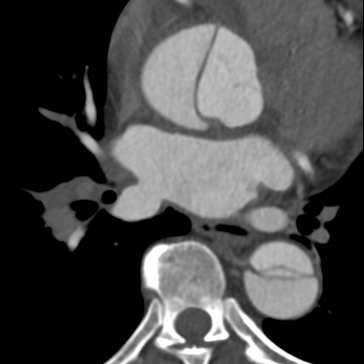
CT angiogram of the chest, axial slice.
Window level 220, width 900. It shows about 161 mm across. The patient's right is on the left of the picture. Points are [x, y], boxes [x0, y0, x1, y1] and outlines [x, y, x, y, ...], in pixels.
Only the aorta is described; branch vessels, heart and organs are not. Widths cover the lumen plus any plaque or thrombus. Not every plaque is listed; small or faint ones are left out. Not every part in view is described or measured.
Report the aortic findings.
Proximal ascending aorta [143, 27, 262, 127]: dissected, with a true and a false lumen, short axis about 45 mm (oblique cut). True lumen: outline [219, 28, 225, 28, 242, 39, 253, 53, 262, 107, 248, 123, 228, 126, 218, 117, 207, 117, 198, 108, 199, 82, 210, 54, 210, 50, 204, 50, 202, 45, 209, 42, 210, 50], along the left wall. False lumen: [169, 75], on the right side, about 380 HU.
Descending thoracic aorta [245, 242, 316, 318]: dissected, with a true and a false lumen, about 33 mm across. True lumen: outline [273, 242, 296, 246, 309, 259, 312, 273, 289, 277, 264, 277, 251, 263, 251, 257, 260, 246], on the anterior side, near 390 HU. False lumen: [283, 297], on the posterior side, near 350 HU.
The ascending aorta is involved: Stanford type A.